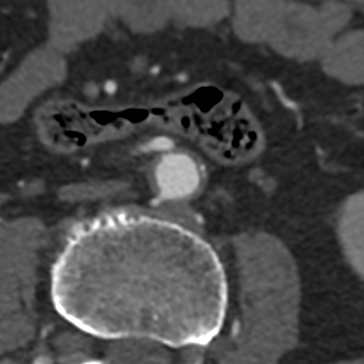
Transverse CT angiogram image through the abdomen.
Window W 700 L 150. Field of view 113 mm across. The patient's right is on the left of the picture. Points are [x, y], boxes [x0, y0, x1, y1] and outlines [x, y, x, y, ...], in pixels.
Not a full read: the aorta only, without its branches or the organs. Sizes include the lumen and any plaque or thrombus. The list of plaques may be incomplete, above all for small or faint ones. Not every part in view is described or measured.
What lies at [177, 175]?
Lumen of the abdominal aorta.
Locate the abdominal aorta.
[157, 156, 202, 198].
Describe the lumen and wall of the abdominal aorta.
Lumen: about 300 HU.
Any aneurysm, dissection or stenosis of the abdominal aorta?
Not aneurysmal, dissected or narrowed.
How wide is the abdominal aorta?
Measuring 15 by 13 mm.